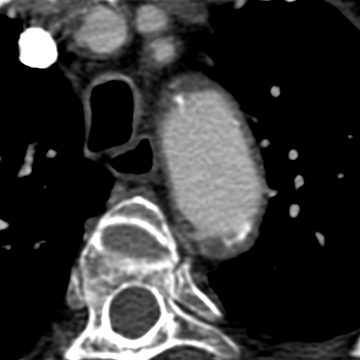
Axial CT angiogram image of the upper chest.
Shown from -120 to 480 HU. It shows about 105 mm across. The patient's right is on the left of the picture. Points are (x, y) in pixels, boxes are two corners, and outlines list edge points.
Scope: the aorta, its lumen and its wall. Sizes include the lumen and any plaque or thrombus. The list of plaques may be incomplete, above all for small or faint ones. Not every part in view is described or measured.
Aorta:
Aortic arch (160, 81)-(260, 253): no aneurysm, dissection or stenosis, cut lengthwise, about 24 mm wide. Patent lumen: near 270 HU. Non-calcified plaque or thrombus: (188, 228); outline (186, 81) (204, 81) (208, 88) (187, 95) (171, 94) (174, 86); outline (217, 237) (226, 253) (214, 253) (202, 242) (204, 238). Calcified plaque: (179, 99); (242, 235).
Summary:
No aneurysm, dissection or stenosis here. Calcified and non-calcified wall material.